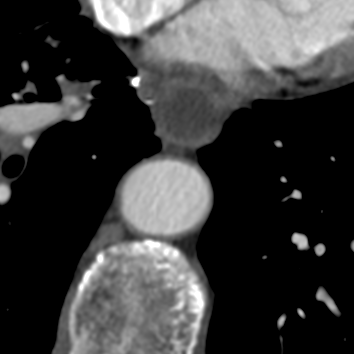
CT angiogram of the chest, axial slice.
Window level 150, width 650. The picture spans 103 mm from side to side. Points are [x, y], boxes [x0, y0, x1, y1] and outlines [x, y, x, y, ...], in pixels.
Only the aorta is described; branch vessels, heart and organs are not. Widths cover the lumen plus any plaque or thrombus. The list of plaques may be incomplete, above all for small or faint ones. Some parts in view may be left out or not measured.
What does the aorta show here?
Descending thoracic aorta outline [152, 160, 187, 162, 208, 181, 208, 211, 193, 228, 177, 235, 146, 235, 119, 217, 119, 186, 136, 167]: not aneurysmal, dissected or narrowed, short axis about 22 mm (oblique cut).